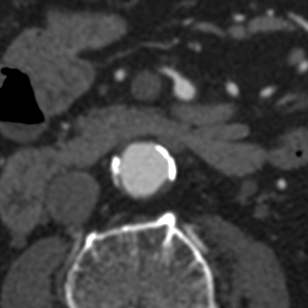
Axial CT angiography image of the abdomen.
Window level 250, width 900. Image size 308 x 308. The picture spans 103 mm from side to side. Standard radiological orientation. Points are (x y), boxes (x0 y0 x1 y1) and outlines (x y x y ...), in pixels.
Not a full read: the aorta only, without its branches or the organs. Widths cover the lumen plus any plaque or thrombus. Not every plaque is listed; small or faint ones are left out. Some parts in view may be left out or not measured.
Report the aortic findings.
Abdominal aorta outline (129 143 156 143 172 157 174 181 159 196 132 198 111 181 109 161): single lumen, without aneurysm or stenosis, measuring 22 by 19 mm. Patent lumen: (142 169). Non-calcified wall material: (160 189), on the left posterior side. Calcified plaque: (115 163), along the right wall; (172 170), along the left wall.